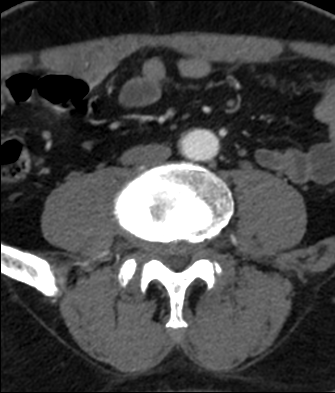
Transverse CT angiography image through the abdomen.
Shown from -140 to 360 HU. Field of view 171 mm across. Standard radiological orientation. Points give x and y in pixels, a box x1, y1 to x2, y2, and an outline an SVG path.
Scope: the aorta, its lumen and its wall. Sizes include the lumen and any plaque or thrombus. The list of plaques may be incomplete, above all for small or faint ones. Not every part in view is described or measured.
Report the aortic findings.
Abdominal aorta x1=181 y1=130 x2=218 y2=160: single lumen, without aneurysm or stenosis, 20 x 16 mm.